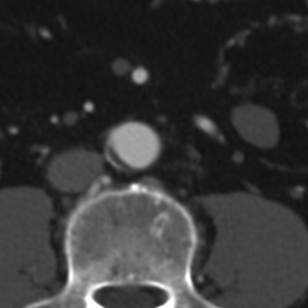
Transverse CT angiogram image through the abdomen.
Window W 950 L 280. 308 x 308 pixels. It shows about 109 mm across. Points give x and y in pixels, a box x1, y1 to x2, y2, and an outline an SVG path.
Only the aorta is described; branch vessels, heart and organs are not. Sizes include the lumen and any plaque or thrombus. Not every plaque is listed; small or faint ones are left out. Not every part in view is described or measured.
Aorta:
Abdominal aorta x1=104 y1=122 x2=160 y2=174: single lumen, without aneurysm or stenosis, diameter about 20 mm. Patent lumen: outline M127 122L143 124L158 137V154L146 166L127 164L108 143L111 130Z, about 410 HU. Non-calcified plaque or thrombus: outline M115 156L136 169V172L122 174L120 164L115 162Z, on the posterior side, near 30 HU.
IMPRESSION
No aneurysm, dissection or stenosis here. Atherosclerosis, with non-calcified plaque or thrombus.